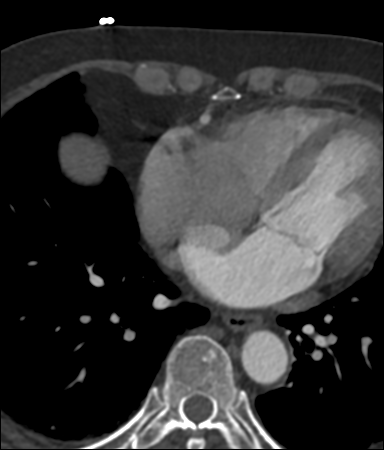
Axial CT angiography image of the chest.
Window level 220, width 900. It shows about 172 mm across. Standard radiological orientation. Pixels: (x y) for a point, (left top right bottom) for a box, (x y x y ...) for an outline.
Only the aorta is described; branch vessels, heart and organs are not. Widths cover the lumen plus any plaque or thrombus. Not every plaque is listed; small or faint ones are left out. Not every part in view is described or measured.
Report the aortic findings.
Descending aorta: (242 332 287 383)
- finding: single lumen, without aneurysm or stenosis
- size: 24 x 20 mm